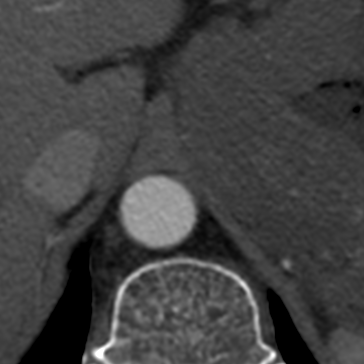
Transverse CT angiography image through the aorta.
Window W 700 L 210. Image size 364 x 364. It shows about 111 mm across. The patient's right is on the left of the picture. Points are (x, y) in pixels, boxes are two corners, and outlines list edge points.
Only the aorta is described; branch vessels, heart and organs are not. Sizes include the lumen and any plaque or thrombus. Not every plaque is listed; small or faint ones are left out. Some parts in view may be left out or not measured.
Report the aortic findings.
[{"segment": "aorta", "location": "(124, 178)-(191, 245)", "finding": "single lumen, without aneurysm or stenosis", "size": "about 21 mm across"}]